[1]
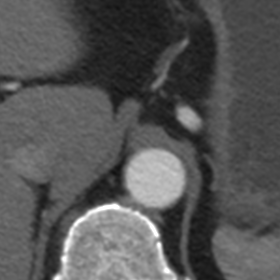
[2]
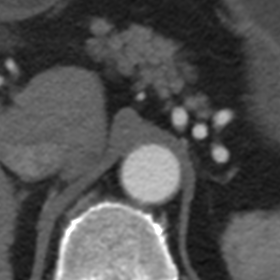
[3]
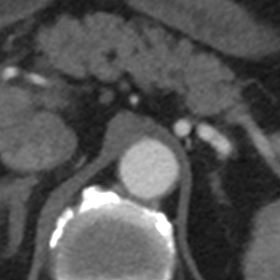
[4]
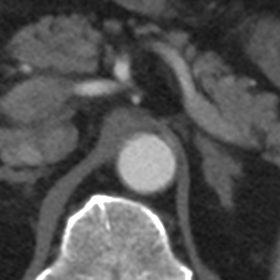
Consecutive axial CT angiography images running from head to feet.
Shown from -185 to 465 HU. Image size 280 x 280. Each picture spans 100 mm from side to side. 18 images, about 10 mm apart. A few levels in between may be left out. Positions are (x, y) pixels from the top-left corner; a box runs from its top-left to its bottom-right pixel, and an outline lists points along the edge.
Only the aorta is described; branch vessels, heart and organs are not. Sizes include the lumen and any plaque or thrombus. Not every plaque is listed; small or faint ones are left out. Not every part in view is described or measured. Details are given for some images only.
Image 1. Aorta (128, 151)-(183, 205): no aneurysm, dissection or stenosis, measuring 20 by 20 mm.
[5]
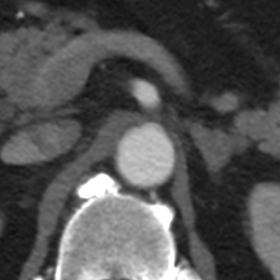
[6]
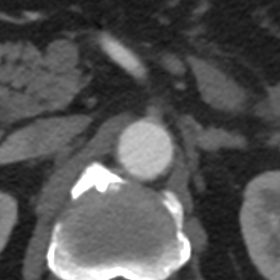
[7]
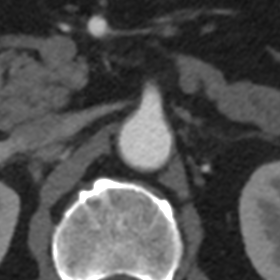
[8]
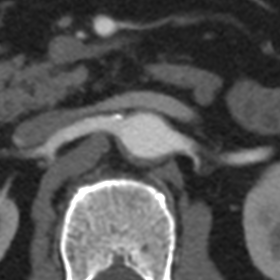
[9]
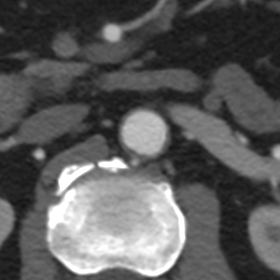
Image 5. Aorta (120, 127)-(172, 184): not aneurysmal, dissected or narrowed, diameter about 20 mm.
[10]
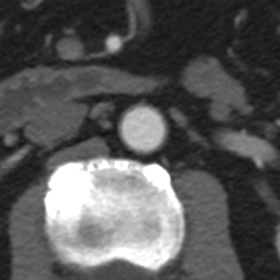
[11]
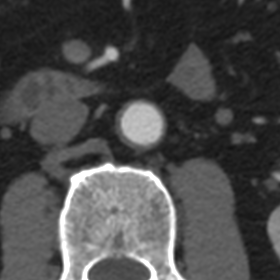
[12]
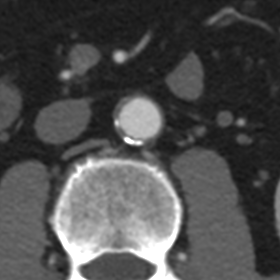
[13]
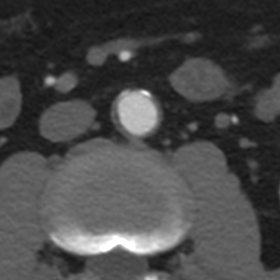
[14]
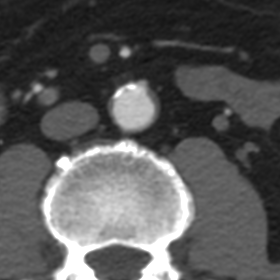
Image 13. Abdominal aorta (113, 87)-(162, 137): single lumen, without aneurysm or stenosis, diameter about 18 mm. Contrast-filled lumen: (137, 113). Non-calcified plaque or thrombus: (116, 115), on the right side; (159, 108), on the left side. Wall calcification: (145, 93), along the left anterior wall.
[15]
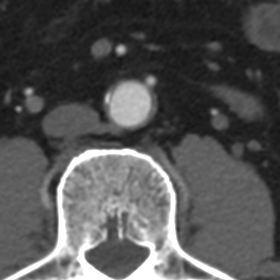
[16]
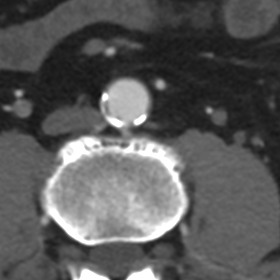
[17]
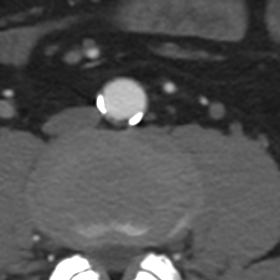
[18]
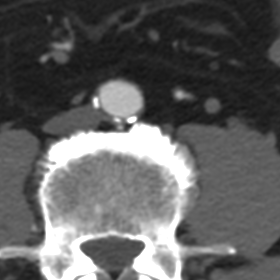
Image 18. Abdominal aorta (98, 84)-(140, 124): no aneurysm, dissection or stenosis, 16 x 14 mm. Wall calcification: (132, 119), on the left posterior side.
IMPRESSION
No aneurysm, dissection or stenosis on these images. Atherosclerosis, with calcified plaque and non-calcified plaque or thrombus.